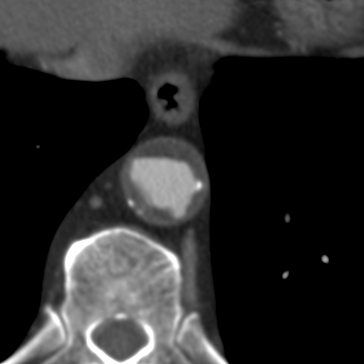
Transverse CT angiogram image through the chest.
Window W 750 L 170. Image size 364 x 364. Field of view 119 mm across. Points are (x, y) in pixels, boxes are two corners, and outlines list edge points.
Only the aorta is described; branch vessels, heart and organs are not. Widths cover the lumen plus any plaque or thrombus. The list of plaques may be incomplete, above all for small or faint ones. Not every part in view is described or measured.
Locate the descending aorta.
Outline (157, 143) (187, 147) (197, 155) (205, 171) (201, 201) (192, 212) (176, 220) (150, 218) (128, 203) (128, 168) (141, 151).
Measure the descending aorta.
27 x 25 mm.
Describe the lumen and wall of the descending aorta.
Contrast-filled lumen: outline (153, 157) (184, 161) (193, 172) (194, 179) (189, 182) (195, 193) (180, 218) (167, 207) (148, 203) (130, 178) (133, 159), 55% of the cross-section. Wall thickening: outline (127, 179) (140, 189) (147, 204) (167, 208) (173, 219) (156, 220) (139, 212) (135, 201) (128, 196), on the right posterior side; outline (157, 143) (177, 143) (193, 151) (203, 165) (205, 178) (197, 179) (184, 160) (166, 156) (138, 157) (141, 151), along the anterior wall; (196, 200), on the left posterior side. Wall calcification: (198, 185), along the left wall.
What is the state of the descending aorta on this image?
Non-enhancing wall thickening beside the lumen.